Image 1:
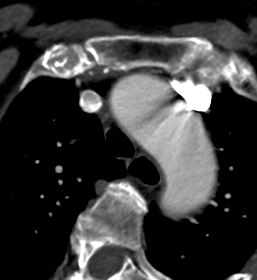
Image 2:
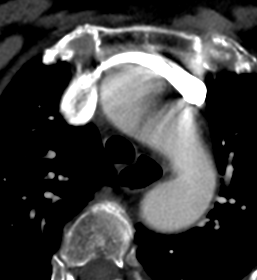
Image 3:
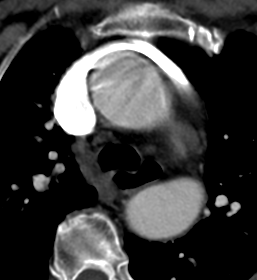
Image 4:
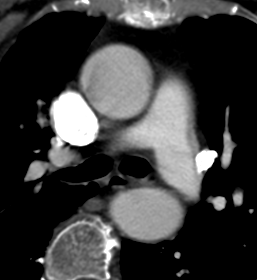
CT angiography of the aorta, axial stack going downward.
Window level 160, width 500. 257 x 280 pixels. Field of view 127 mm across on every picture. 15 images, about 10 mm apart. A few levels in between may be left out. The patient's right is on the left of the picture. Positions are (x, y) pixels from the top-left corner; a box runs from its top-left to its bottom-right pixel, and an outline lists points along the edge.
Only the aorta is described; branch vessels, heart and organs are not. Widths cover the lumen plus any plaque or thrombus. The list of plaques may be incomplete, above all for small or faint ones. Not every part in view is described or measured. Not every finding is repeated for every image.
Image 2. Aortic arch outline (126, 65) (148, 67) (164, 78) (148, 110) (159, 112) (166, 105) (182, 103) (194, 115) (201, 145) (212, 161) (212, 198) (201, 216) (186, 227) (163, 231) (142, 216) (146, 194) (172, 178) (171, 162) (117, 127) (101, 108) (107, 71): single lumen, without aneurysm or stenosis, cut lengthwise, about 24 mm wide.
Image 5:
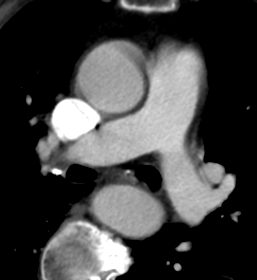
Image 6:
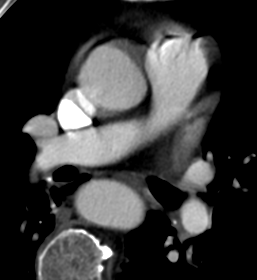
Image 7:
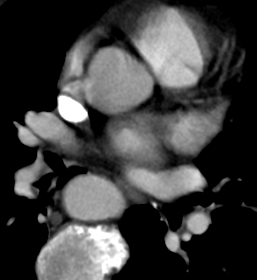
Image 6. Ascending aorta outline (106, 44) (112, 44) (124, 52) (138, 67) (145, 81) (145, 91) (141, 99) (122, 110) (104, 110) (85, 92) (78, 81) (81, 67) (89, 55) (97, 47): not aneurysmal, dissected or narrowed, measuring 34 by 28 mm. Descending aorta outline (91, 180) (114, 180) (133, 190) (142, 200) (142, 219) (130, 228) (111, 227) (86, 220) (78, 212) (75, 198) (79, 189): not aneurysmal, dissected or narrowed, short axis about 23 mm (oblique cut).
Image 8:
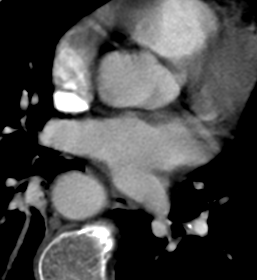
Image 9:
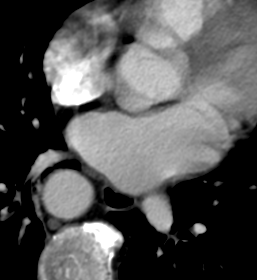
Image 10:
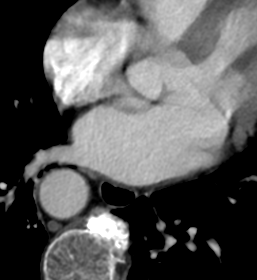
Image 8. Descending aorta outline (70, 172) (91, 175) (106, 193) (106, 203) (95, 213) (83, 219) (69, 219) (63, 216) (52, 201) (52, 191) (56, 183) (63, 175): single lumen, without aneurysm or stenosis, 27 x 23 mm.
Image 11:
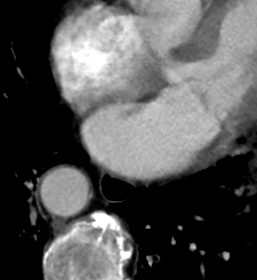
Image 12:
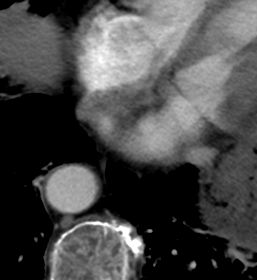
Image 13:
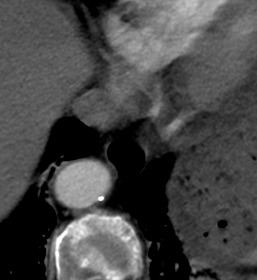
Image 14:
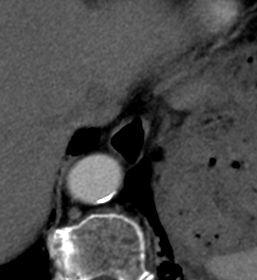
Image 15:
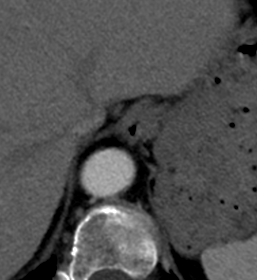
Image 12. Descending aorta outline (59, 165) (67, 167) (77, 165) (93, 172) (102, 185) (99, 197) (78, 212) (62, 212) (52, 205) (47, 198) (44, 180) (47, 173): no aneurysm, dissection or stenosis, measuring 29 by 24 mm. Non-calcified wall material: (99, 186), on the left side.
Summary:
Borderline calibre of the ascending aorta, seen from images 3 to 5. No dissection or stenosis on these images. Atherosclerosis, with calcified plaque and non-calcified plaque or thrombus.